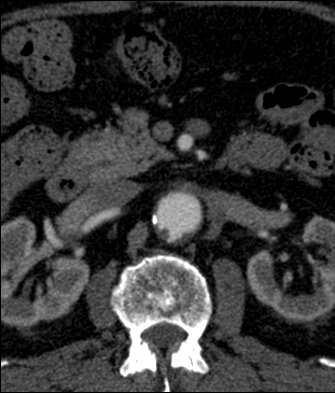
CT angiogram of the abdomen, axial slice.
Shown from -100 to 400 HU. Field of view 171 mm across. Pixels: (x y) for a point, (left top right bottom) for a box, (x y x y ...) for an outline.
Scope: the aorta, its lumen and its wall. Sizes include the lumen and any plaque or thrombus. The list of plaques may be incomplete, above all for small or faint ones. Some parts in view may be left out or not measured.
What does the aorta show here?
[{"segment": "abdominal aorta", "location": "outline (171 193 193 195 198 200 201 211 194 234 181 243 169 243 155 226 155 213 160 200)", "finding": "single lumen, without aneurysm or stenosis", "size": "diameter about 25 mm", "contrast-filled lumen": "(180 214), about 230 HU", "non-calcified wall material": "(164 232), on the right posterior side; (186 236), on the left posterior side", "calcified plaque": "(155 220), along the right wall"}]